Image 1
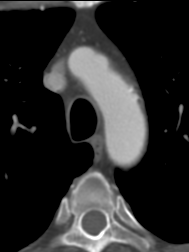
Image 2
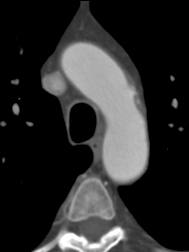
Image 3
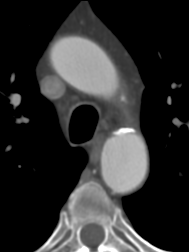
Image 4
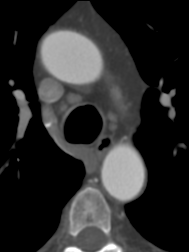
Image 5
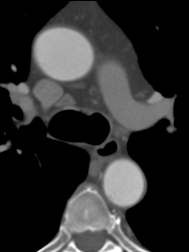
Axial CT angiography series of the aorta from top to bottom.
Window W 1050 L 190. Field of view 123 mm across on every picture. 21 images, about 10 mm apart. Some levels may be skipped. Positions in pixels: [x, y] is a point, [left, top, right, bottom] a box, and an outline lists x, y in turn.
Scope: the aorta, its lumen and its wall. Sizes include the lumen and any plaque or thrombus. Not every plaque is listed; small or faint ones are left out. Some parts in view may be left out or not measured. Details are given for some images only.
Image 2. Aortic arch outline [78, 43, 90, 44, 107, 55, 119, 69, 130, 78, 131, 86, 140, 100, 145, 114, 143, 126, 146, 155, 142, 170, 130, 179, 115, 179, 107, 171, 104, 161, 104, 141, 109, 122, 102, 109, 68, 77, 63, 69, 63, 54, 68, 48]: no aneurysm, dissection or stenosis, seen along its length, about 28 mm in width. Non-calcified plaque or thrombus: [128, 79]; [140, 110].
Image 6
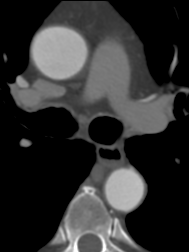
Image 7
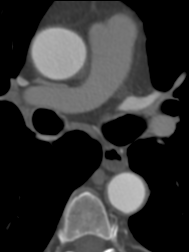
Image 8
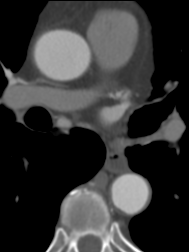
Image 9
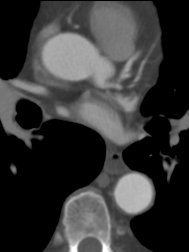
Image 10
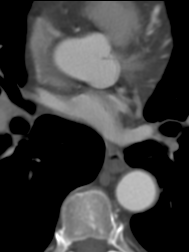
Image 6. Ascending aorta [34, 28, 85, 78]: not aneurysmal, dissected or narrowed, measuring 34 by 33 mm. Descending thoracic aorta [106, 169, 142, 210]: not aneurysmal, dissected or narrowed, 27 x 24 mm.
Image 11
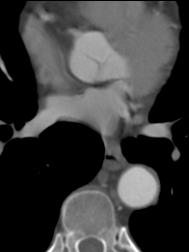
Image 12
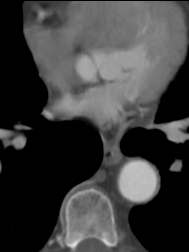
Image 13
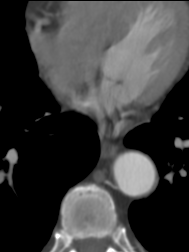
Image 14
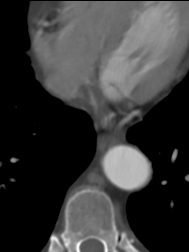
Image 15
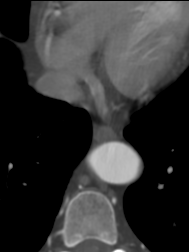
Image 12. Descending thoracic aorta [119, 161, 155, 201]: no aneurysm, dissection or stenosis, diameter about 25 mm.
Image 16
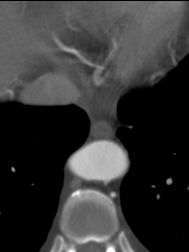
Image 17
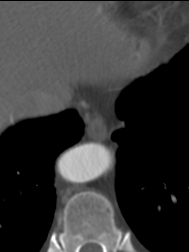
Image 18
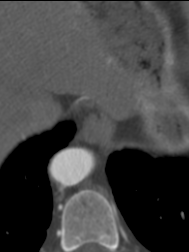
Image 18. Descending thoracic aorta [51, 149, 91, 184]: single lumen, without aneurysm or stenosis, measuring 28 by 22 mm.
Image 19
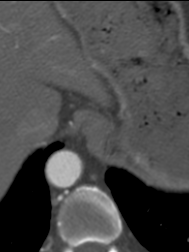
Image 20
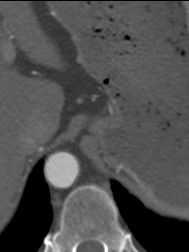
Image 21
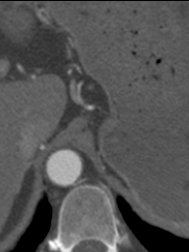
Image 19. Aorta [48, 152, 79, 186]: no aneurysm, dissection or stenosis, diameter about 22 mm.
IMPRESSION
Borderline calibre of the ascending aorta, seen on image 5. No dissection or stenosis on these images. Atherosclerosis, with calcified plaque and non-calcified plaque or thrombus.